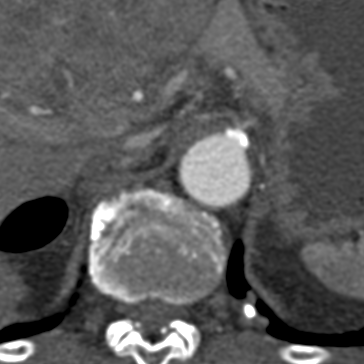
Axial CT angiogram image of the aorta.
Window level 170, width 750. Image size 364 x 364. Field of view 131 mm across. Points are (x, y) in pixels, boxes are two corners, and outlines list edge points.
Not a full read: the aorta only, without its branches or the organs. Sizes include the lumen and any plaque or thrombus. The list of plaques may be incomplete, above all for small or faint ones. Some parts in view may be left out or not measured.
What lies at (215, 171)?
Contrast-filled lumen of the aorta.
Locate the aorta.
(181, 127)-(249, 204).
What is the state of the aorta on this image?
No aneurysm, dissection or stenosis.
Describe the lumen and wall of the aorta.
Contrast-filled lumen: near 350 HU. Calcified plaque: (243, 140), on the left anterior side.
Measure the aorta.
Diameter about 26 mm.